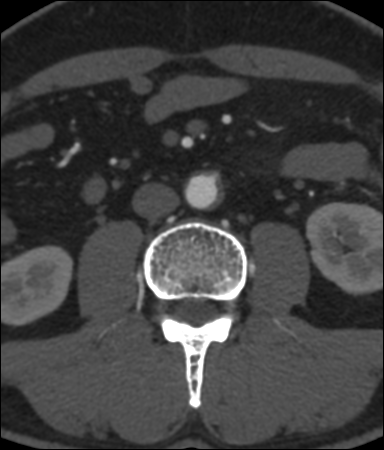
Axial CT angiography image of the abdomen.
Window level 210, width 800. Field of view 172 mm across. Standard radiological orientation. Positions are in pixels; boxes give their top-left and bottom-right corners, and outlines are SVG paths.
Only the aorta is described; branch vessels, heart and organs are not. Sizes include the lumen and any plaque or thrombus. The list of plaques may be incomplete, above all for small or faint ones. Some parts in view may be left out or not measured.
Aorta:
Abdominal aorta outline M195 173H211L221 183V198L210 209H195L185 199V183Z: no aneurysm, dissection or stenosis, about 17 mm across. Lumen: outline M200 175L210 177L216 187L215 200L205 207L192 206L186 198V189L191 178Z, about 320 HU.
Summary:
No aneurysm, dissection or stenosis here.